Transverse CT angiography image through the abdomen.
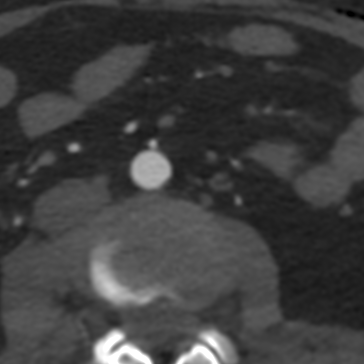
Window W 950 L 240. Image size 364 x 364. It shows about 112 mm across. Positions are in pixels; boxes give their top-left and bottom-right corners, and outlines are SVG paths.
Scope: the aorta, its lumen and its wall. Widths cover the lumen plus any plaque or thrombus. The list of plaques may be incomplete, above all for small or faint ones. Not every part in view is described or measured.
Findings:
Abdominal aorta x1=132 y1=152 x2=168 y2=186: normal, diameter about 11 mm.
Conclusion:
Normal aorta here.